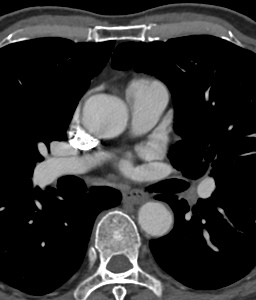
Axial CT angiogram image of the chest.
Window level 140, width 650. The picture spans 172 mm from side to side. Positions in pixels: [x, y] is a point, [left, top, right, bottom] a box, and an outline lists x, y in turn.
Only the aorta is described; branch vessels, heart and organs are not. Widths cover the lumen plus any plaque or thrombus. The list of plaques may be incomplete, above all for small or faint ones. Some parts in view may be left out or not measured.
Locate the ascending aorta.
Outline [95, 95, 115, 97, 126, 107, 126, 124, 118, 134, 111, 138, 98, 138, 84, 127, 82, 116, 85, 102].
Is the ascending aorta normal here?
Not aneurysmal, dissected or narrowed.
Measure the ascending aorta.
About 31 mm across.
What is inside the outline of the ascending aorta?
Patent lumen: near 260 HU.
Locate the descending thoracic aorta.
Outline [146, 203, 161, 204, 171, 216, 171, 222, 163, 233, 151, 234, 141, 226, 139, 222, 139, 212].
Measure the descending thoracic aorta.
About 22 mm across.
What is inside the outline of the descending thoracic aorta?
Patent lumen: near 250 HU.
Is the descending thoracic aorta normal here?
No aneurysm, dissection or stenosis.